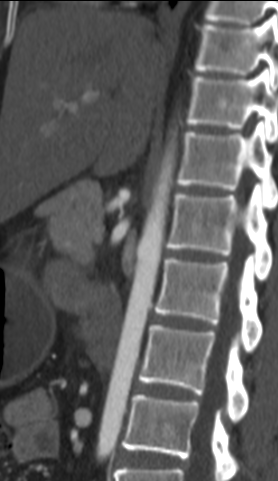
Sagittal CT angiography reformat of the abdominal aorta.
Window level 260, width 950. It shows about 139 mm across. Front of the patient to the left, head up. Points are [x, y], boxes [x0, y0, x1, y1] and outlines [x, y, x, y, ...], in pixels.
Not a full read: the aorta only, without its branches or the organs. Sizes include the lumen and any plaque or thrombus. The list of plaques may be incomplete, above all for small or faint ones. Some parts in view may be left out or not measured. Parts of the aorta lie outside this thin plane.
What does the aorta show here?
Abdominal aorta: outline [165, 167, 170, 167, 171, 173, 165, 193, 167, 198, 164, 203, 163, 235, 153, 292, 146, 311, 138, 356, 127, 391, 125, 411, 114, 449, 110, 454, 98, 454, 100, 428, 108, 388, 134, 283, 136, 249, 143, 236, 160, 175]
- finding: unremarkable
- size: up to about 12 mm wide on this picture